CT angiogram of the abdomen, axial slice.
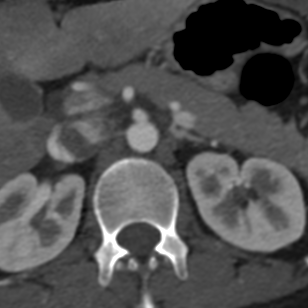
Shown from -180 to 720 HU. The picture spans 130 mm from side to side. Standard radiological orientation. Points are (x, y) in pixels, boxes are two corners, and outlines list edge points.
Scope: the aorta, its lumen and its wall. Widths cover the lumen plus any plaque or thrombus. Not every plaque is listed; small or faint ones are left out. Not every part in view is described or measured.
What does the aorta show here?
Abdominal aorta (127, 118)-(157, 150): unremarkable, measuring 14 by 13 mm.